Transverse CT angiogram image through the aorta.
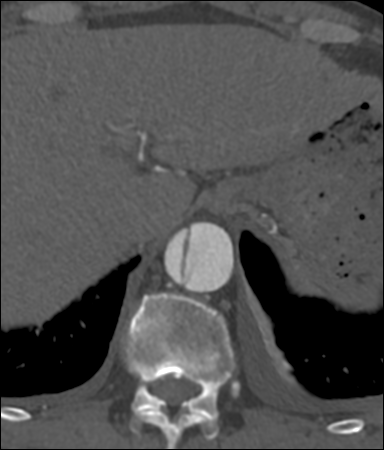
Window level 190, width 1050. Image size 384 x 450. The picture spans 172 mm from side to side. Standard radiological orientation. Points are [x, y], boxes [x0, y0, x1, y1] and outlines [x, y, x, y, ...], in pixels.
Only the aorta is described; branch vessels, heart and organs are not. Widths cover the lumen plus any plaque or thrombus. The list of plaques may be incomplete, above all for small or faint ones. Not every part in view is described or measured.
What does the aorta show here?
[{"segment": "aorta", "location": "outline [192, 224, 216, 225, 227, 234, 231, 243, 230, 273, 228, 278, 213, 290, 189, 290, 177, 282, 165, 266, 168, 243, 177, 233]", "finding": "dissection, with two lumens", "size": "measuring 31 by 30 mm", "true lumen": "outline [181, 230, 186, 230, 180, 265, 180, 274, 184, 279, 177, 282, 165, 266, 165, 252, 168, 243], along the right wall", "false lumen": "outline [199, 224, 221, 228, 231, 243, 230, 273, 228, 278, 213, 290, 189, 290, 184, 283, 194, 267, 189, 254, 192, 228], along the left wall, near 370 HU"}]